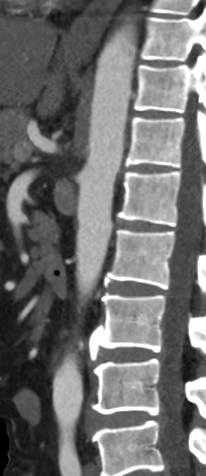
Sagittal CT angiogram reformat of the abdominal aorta.
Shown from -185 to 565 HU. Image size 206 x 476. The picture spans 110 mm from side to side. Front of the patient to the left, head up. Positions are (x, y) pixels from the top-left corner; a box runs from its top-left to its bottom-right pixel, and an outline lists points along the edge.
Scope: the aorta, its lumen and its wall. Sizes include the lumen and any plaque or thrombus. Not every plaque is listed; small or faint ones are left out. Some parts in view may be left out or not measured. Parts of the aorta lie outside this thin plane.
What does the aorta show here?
Aorta from the descending thoracic part to the abdominal part outline (124, 6) (139, 7) (131, 12) (135, 15) (135, 49) (120, 172) (110, 198) (112, 228) (95, 283) (89, 294) (82, 294) (75, 274) (78, 232) (73, 223) (78, 219) (80, 195) (77, 177) (89, 157) (98, 60) (112, 27) (128, 8): not aneurysmal, dissected or narrowed, only partly in this plane. Non-calcified wall material: (76, 224); (126, 20).
Abdominal aorta (50, 346)-(83, 435): no aneurysm, dissection or stenosis, greatest width here about 16 mm. Contrast-filled lumen: outline (70, 356) (73, 357) (76, 370) (80, 375) (82, 400) (73, 424) (72, 434) (62, 435) (60, 421) (54, 407) (54, 378) (65, 359). Non-calcified wall material: outline (61, 346) (74, 346) (76, 349) (82, 349) (83, 359) (80, 361) (82, 364) (77, 367) (73, 353) (64, 359) (54, 374) (50, 370) (55, 368) (56, 362) (60, 359) (58, 354).